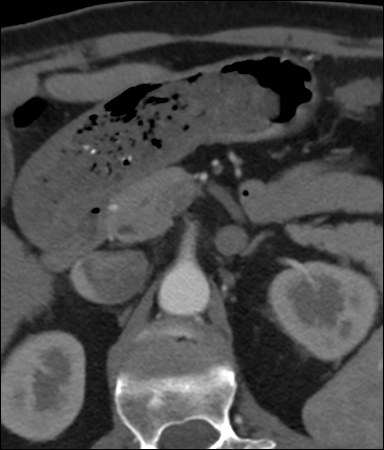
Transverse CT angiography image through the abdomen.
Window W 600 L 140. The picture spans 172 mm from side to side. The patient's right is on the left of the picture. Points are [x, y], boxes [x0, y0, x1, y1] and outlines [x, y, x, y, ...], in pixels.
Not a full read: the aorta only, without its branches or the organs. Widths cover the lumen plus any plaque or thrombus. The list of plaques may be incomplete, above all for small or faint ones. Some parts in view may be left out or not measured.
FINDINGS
Abdominal aorta outline [174, 266, 196, 266, 207, 282, 209, 302, 197, 314, 171, 314, 159, 303, 161, 283]: single lumen, without aneurysm or stenosis, 24 x 22 mm.
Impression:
No aneurysm, dissection or stenosis here.